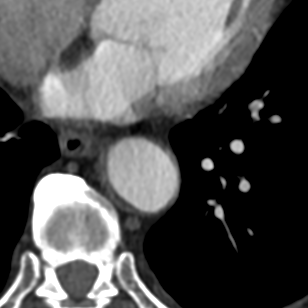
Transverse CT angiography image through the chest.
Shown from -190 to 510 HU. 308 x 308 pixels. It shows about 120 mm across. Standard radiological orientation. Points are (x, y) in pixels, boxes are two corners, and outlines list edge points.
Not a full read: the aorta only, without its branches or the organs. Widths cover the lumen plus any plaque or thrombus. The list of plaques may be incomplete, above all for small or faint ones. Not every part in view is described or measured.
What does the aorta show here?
Descending aorta: outline (126, 139) (143, 139) (160, 147) (170, 157) (177, 171) (174, 194) (154, 212) (125, 205) (102, 180) (101, 164) (106, 152)
- finding: no aneurysm, dissection or stenosis
- size: about 29 mm across
- non-calcified wall material: (104, 172), on the right side, near 40 HU